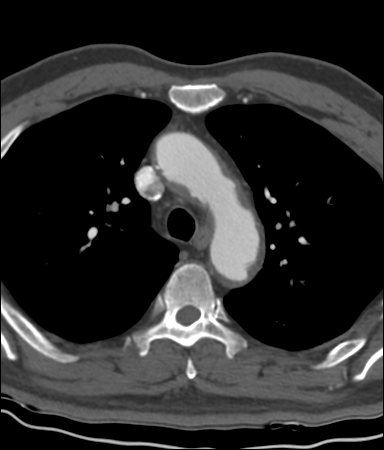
Transverse CT angiogram image through the upper chest.
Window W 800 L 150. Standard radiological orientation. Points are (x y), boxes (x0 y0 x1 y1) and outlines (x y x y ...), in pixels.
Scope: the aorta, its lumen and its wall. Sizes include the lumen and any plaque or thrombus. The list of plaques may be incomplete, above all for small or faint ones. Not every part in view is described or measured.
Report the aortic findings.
Aortic arch outline (171 134 189 135 219 157 227 173 239 185 260 224 264 238 260 266 254 276 241 285 222 284 216 276 212 259 216 219 210 206 192 195 184 183 168 179 156 167 158 142): not aneurysmal, dissected or narrowed. Lumen: about 330 HU. Non-calcified plaque or thrombus: (223 170); (240 197); (252 268).